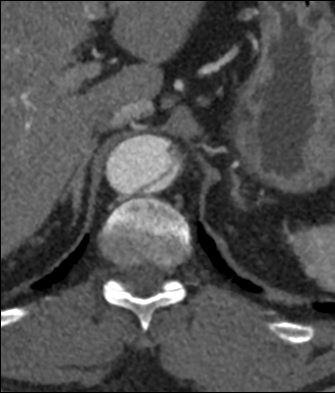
Transverse CT angiography image through the aorta.
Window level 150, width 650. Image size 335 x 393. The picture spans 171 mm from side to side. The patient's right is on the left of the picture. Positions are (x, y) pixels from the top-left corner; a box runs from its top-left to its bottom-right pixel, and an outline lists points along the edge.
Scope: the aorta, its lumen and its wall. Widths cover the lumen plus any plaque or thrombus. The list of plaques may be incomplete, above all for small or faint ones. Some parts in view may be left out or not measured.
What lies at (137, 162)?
False lumen of the aorta.
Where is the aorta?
(107, 134)-(180, 193).
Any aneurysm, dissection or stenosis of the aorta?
Dissection.
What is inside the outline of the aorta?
True lumen: outline (173, 172) (175, 174) (162, 188) (149, 189) (157, 181) (161, 181), on the left posterior side, about 260 HU. False lumen: outline (148, 135) (168, 142) (165, 152) (171, 162) (165, 171) (150, 182) (140, 185) (131, 193) (122, 192) (109, 179) (107, 173) (109, 158) (125, 141), about 280 HU.
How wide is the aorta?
Short axis about 30 mm (oblique cut).